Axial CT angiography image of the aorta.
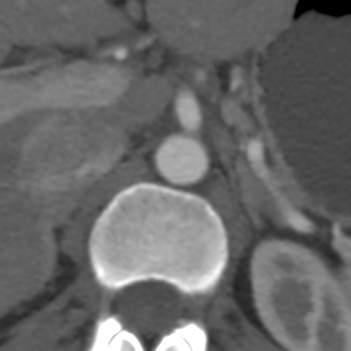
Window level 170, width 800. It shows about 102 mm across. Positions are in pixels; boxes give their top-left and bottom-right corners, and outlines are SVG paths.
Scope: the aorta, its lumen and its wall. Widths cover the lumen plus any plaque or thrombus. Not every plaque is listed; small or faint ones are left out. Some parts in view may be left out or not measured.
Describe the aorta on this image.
Aorta outline M170 139H191L203 151L205 168L193 180L175 182L160 169L158 151Z: single lumen, without aneurysm or stenosis, 14 x 13 mm.